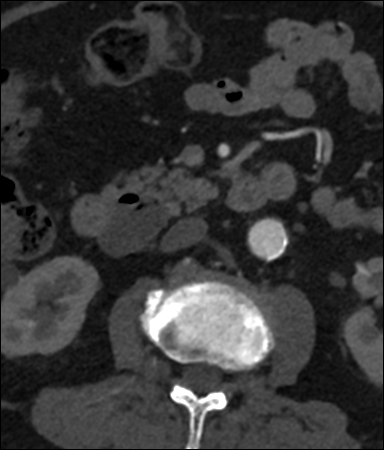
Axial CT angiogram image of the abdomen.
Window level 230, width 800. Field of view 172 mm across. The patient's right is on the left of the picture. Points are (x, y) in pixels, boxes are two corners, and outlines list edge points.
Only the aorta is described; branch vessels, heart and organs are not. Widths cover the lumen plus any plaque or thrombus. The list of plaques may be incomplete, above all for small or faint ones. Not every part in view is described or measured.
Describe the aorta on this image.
Abdominal aorta: (249, 221)-(287, 258)
- finding: single lumen, without aneurysm or stenosis
- size: 18 x 17 mm
- wall calcification: (284, 242), along the left posterior wall